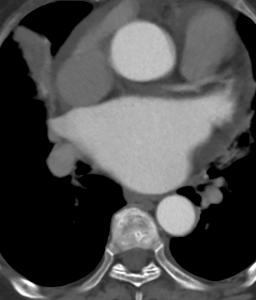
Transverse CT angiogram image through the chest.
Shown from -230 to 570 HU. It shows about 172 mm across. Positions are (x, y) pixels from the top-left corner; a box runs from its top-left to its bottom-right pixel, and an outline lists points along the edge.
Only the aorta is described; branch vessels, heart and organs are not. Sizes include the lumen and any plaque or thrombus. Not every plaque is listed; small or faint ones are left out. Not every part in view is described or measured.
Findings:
Proximal ascending aorta (113, 23)-(171, 78): slightly wide (borderline), with no dissection or stenosis, about 39 mm across. Patent lumen: about 360 HU.
Descending aorta (158, 197)-(193, 233): not aneurysmal, dissected or narrowed, about 24 mm across. Patent lumen: near 390 HU.
Impression:
Borderline calibre of the proximal ascending aorta.